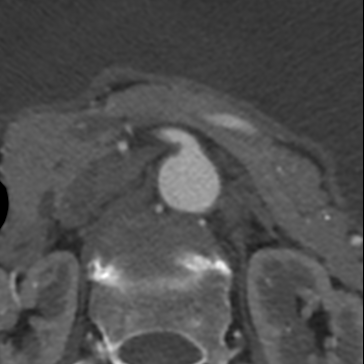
Transverse CT angiography image through the aorta.
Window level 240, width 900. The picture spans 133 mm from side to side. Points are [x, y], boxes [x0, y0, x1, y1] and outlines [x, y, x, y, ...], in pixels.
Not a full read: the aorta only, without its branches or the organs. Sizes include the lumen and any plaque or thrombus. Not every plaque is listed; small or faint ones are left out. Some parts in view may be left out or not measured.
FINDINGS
Aorta [158, 147, 220, 213]: not aneurysmal, dissected or narrowed, measuring 25 by 23 mm.
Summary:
No aneurysm, dissection or stenosis here.